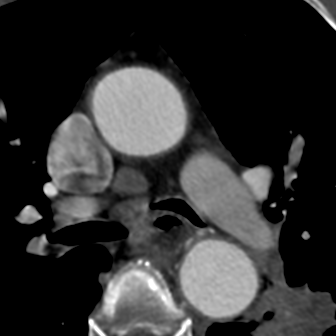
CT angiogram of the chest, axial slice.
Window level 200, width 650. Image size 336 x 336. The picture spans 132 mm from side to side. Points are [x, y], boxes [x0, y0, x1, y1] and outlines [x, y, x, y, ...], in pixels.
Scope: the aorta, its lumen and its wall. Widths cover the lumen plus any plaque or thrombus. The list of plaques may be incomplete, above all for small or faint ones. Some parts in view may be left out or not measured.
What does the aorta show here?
Ascending aorta: [90, 66, 186, 155]
- finding: borderline calibre; not dissected or narrowed
- size: measuring 39 by 34 mm
Descending aorta: [179, 238, 258, 319]
- finding: wider than usual
- size: 32 x 31 mm